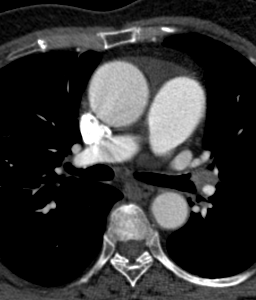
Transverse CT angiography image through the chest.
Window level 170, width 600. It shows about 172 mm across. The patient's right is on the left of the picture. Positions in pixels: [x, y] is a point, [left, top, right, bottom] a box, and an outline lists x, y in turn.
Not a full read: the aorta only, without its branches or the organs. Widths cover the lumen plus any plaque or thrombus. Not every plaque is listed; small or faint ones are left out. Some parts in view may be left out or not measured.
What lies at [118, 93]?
Contrast-filled lumen of the ascending aorta.
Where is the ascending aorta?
[89, 62, 147, 125].
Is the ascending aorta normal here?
Mild dilatation; no dissection or stenosis.
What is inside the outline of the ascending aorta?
Contrast-filled lumen: about 300 HU.
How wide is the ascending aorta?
43 x 39 mm.
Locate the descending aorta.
[153, 193, 186, 227].
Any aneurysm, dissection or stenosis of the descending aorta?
Not aneurysmal, dissected or narrowed.
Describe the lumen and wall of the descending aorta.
Contrast-filled lumen: near 280 HU.
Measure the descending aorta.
24 x 23 mm.